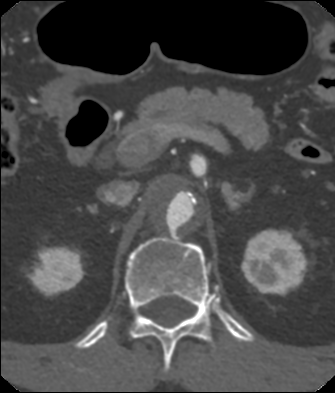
Axial CT angiography image of the aorta.
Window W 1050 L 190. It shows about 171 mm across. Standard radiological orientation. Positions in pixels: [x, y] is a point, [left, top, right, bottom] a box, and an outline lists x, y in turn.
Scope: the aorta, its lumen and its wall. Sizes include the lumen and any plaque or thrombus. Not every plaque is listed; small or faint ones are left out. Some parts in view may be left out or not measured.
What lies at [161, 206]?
Wall thickening in the aorta.
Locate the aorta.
[151, 183, 202, 240].
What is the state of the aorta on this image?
Non-enhancing thickening of the wall that narrows the lumen.
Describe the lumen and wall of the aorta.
Patent lumen: outline [181, 191, 189, 198, 193, 212, 184, 223, 171, 232, 166, 221, 166, 214, 170, 202], 30% of the cross-section. Wall thickening: [161, 206], around most of the circumference. Wall calcification: [193, 200], on the left anterior side.
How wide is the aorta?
Diameter about 28 mm.